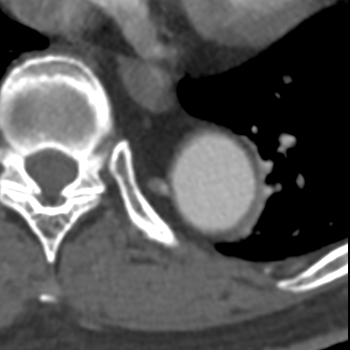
Transverse CT angiography image through the chest.
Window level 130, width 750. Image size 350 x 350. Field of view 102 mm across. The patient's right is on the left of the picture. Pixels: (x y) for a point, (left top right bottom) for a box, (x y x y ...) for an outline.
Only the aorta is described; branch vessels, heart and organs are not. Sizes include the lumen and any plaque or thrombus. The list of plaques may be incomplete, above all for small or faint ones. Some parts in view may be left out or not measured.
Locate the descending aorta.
(175 138 261 231).
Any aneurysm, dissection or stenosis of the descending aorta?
No aneurysm, dissection or stenosis.
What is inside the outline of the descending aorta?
Lumen: about 270 HU. Non-calcified wall material: outline (255 171 261 177 259 210 245 226 230 231 229 227 251 203), on the left posterior side, near 80 HU.
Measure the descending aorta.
Short axis about 24 mm (oblique cut).